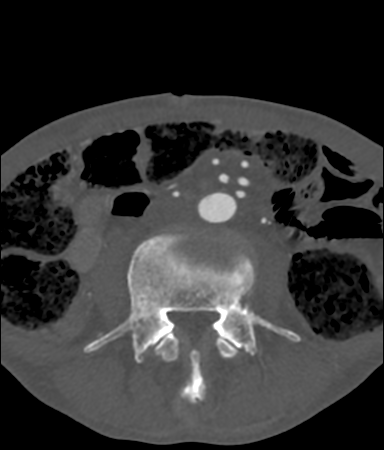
Axial CT angiography image of the abdomen.
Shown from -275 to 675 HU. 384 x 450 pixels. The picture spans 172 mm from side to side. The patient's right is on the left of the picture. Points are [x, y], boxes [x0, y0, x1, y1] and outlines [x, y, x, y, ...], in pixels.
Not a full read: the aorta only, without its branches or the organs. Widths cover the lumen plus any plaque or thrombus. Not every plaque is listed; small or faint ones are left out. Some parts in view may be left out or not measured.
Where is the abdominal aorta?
[200, 194, 234, 221].
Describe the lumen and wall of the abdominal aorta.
Contrast-filled lumen: about 430 HU.
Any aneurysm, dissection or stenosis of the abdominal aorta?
Single lumen, without aneurysm or stenosis.
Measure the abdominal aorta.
About 12 mm wide, cut at a slant.